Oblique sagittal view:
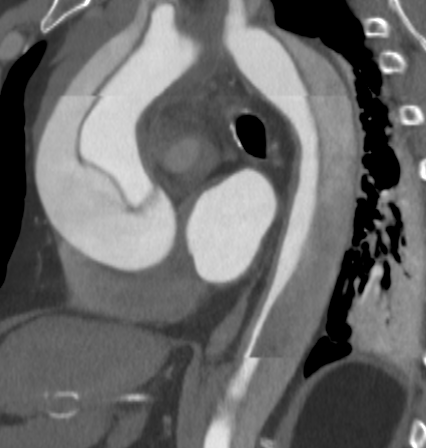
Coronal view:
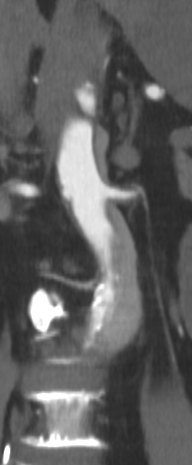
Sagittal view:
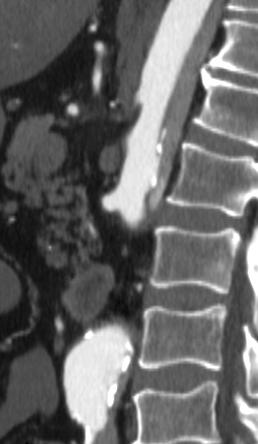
Oblique sagittal, coronal and sagittal CT reformats along the aorta.
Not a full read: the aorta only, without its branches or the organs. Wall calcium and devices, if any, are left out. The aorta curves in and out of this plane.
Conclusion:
Arterial phase. Taken as a whole, the scan shows an untreated aortic dissection.